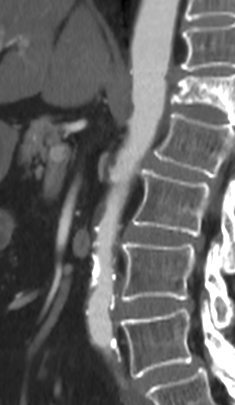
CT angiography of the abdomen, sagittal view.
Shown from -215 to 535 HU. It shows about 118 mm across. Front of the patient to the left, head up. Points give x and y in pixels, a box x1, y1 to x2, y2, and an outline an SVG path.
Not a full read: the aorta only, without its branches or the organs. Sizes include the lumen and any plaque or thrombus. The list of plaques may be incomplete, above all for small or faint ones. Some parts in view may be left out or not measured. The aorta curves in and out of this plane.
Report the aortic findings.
Aorta from the descending thoracic part to the abdominal part outline M139 0L179 1L159 131L139 165L126 205L120 210L115 265L117 301L113 314L117 343L114 351H110L91 346L84 303L91 269V223L110 183L108 165L125 145L129 130L126 128L127 117L133 103L127 48Z: single lumen, without aneurysm or stenosis, greatest width here about 21 mm. Non-calcified wall material: outline M104 196L106 197L105 208L100 223L92 227L94 215L100 206L99 202Z; (x=110, y=187); (x=115, y=249). Calcified plaque: (x=95, y=272); (x=97, y=229); (x=112, y=306); (x=113, y=277); (x=113, y=343).